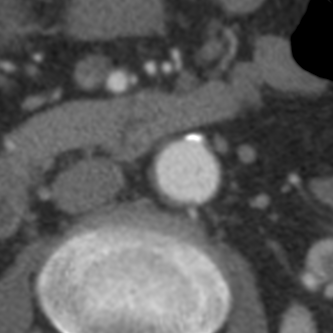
Axial CT angiography image of the abdomen.
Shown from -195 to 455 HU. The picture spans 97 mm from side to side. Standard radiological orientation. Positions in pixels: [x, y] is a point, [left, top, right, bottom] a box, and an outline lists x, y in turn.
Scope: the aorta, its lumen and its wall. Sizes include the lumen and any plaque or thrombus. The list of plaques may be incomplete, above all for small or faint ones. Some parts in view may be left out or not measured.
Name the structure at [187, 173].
Patent lumen of the abdominal aorta.
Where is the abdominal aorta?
Outline [183, 138, 193, 138, 203, 145, 217, 162, 217, 184, 198, 203, 174, 203, 156, 185, 158, 156].
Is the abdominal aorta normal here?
No aneurysm, dissection or stenosis.
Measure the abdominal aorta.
About 19 mm across.
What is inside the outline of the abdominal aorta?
Patent lumen: about 270 HU. Calcified plaque: [193, 138], along the anterior wall.